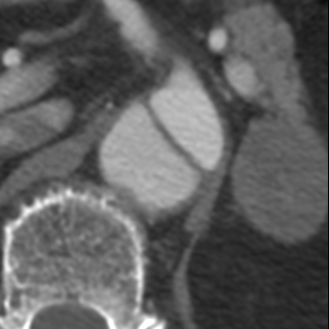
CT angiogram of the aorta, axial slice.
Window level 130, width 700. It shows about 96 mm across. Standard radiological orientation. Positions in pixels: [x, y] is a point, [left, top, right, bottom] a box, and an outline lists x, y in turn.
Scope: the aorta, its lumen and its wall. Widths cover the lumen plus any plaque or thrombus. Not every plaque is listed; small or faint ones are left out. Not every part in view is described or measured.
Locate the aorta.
Outline [169, 87, 198, 87, 206, 94, 220, 125, 220, 157, 204, 192, 190, 206, 173, 213, 146, 213, 130, 206, 115, 191, 101, 164, 101, 148, 130, 108, 149, 103, 159, 90].
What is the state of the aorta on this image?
Dissected, with a true and a false lumen.
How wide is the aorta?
Measuring 39 by 32 mm.
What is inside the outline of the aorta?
True lumen: [189, 116], along the left anterior wall, about 280 HU. False lumen: outline [134, 106, 146, 110, 151, 127, 169, 150, 186, 162, 190, 175, 196, 179, 186, 198, 171, 206, 138, 201, 130, 188, 109, 181, 101, 164, 101, 148, 108, 134], along the right posterior wall, near 240 HU. Non-calcified wall material: outline [152, 112, 169, 134, 211, 171, 204, 192, 190, 206, 173, 213, 139, 211, 114, 188, 125, 186, 138, 202, 146, 202, 151, 209, 171, 207, 178, 200, 185, 200, 196, 187, 196, 171, 171, 151, 152, 127], along the posterior wall, about 80 HU.